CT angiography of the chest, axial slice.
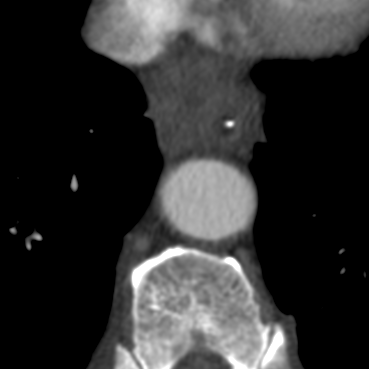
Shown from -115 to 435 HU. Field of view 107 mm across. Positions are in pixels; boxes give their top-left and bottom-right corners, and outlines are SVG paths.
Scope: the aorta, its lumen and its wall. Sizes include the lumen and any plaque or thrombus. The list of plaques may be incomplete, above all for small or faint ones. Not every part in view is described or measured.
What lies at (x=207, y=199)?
Patent lumen of the descending aorta.
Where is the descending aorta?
x1=162 y1=161 x2=253 y2=238.
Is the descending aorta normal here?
No aneurysm, dissection or stenosis.
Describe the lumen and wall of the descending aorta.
Patent lumen: about 250 HU.
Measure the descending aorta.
Measuring 27 by 23 mm.